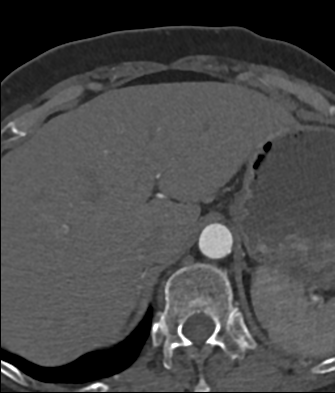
Axial CT angiography image of the aorta.
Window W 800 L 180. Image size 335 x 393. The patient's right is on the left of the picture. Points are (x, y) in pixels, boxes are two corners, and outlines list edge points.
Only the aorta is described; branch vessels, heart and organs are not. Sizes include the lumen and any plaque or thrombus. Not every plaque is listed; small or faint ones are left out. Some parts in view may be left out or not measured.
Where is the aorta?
Outline (211, 224) (223, 225) (231, 235) (230, 250) (219, 257) (211, 257) (205, 254) (199, 246) (200, 235) (204, 228).
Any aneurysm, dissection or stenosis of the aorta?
No aneurysm, dissection or stenosis.
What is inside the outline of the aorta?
Patent lumen: near 360 HU.